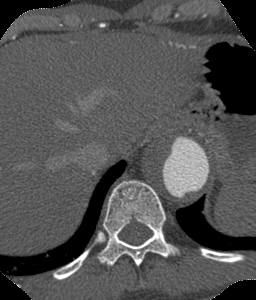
Transverse CT angiography image through the aorta.
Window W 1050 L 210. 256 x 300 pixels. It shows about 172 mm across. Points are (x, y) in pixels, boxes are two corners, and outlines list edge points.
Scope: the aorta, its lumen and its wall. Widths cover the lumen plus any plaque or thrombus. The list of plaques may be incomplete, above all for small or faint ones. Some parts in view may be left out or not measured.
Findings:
Aorta (146, 136)-(208, 196): aneurysmal dilatation, about 41 mm across. Contrast-filled lumen: outline (179, 137) (193, 141) (203, 150) (207, 160) (208, 172) (205, 181) (199, 188) (186, 191) (181, 196) (176, 196) (169, 191) (164, 183) (163, 169) (166, 160) (172, 153) (172, 146), on the left side. Non-calcified wall material: outline (170, 136) (177, 137) (171, 146) (171, 153) (165, 160) (162, 169) (163, 183) (169, 192) (166, 193) (158, 189) (151, 182) (146, 170) (146, 160) (151, 148) (158, 141), along the right wall, near 50 HU.
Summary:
Aneurysm of the aorta. Non-calcified plaque or thrombus.